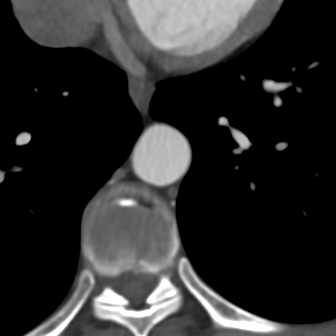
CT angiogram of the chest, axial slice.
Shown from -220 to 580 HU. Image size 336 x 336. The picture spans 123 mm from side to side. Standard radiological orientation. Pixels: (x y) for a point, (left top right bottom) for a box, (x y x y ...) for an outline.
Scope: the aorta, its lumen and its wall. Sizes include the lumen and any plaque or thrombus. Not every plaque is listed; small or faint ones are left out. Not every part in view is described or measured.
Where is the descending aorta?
(133 126 189 183).
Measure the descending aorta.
Measuring 22 by 20 mm.
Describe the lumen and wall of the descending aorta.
Contrast-filled lumen: near 360 HU.
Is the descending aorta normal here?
No aneurysm, dissection or stenosis.